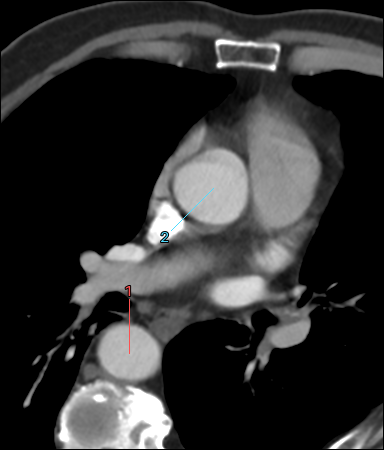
Axial CT angiography image of the chest.
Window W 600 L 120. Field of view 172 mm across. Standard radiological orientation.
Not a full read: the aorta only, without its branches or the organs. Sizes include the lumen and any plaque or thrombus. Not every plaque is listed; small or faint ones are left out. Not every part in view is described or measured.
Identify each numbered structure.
1. Patent lumen of the descending aorta.
2. Patent lumen of the proximal ascending aorta.
No aneurysm, dissection or stenosis here.